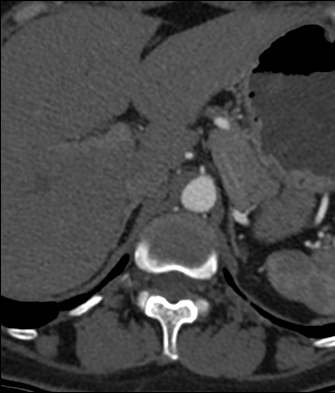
CT angiogram of the aorta, axial slice.
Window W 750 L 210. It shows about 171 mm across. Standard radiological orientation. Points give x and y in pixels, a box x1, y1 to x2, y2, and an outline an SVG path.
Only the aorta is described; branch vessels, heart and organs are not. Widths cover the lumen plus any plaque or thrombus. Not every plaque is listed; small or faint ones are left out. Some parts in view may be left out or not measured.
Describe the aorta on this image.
Aorta: outline M199 177H207L214 186V201L206 210L190 209L182 202V194L186 187Z
- finding: not aneurysmal, dissected or narrowed
- size: measuring 19 by 16 mm
- contrast-filled lumen: near 330 HU